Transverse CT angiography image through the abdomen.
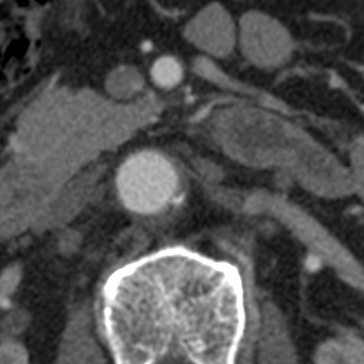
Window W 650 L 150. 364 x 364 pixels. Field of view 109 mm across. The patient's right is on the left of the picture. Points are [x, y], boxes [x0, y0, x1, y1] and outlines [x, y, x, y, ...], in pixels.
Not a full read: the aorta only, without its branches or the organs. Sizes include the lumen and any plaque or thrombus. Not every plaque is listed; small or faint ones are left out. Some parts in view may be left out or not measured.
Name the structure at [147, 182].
Contrast-filled lumen of the abdominal aorta.
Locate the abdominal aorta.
[117, 151, 179, 212].
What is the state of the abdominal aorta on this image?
No aneurysm, dissection or stenosis.
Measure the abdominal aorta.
19 x 18 mm.
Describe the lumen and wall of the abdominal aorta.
Contrast-filled lumen: about 260 HU.